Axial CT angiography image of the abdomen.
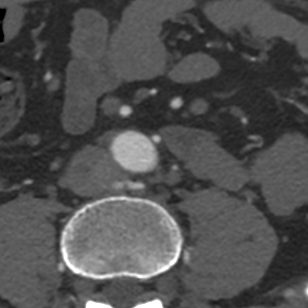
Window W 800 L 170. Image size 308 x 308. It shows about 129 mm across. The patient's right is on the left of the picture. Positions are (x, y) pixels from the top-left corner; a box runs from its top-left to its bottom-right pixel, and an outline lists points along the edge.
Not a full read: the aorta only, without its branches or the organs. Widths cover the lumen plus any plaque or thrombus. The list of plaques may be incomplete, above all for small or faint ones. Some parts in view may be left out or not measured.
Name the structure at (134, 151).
Contrast-filled lumen of the abdominal aorta.
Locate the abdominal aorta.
Outline (124, 133) (138, 133) (150, 141) (154, 162) (147, 169) (127, 169) (114, 157) (114, 139).
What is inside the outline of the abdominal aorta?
Contrast-filled lumen: about 320 HU.
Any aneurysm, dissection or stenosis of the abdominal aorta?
Normal.
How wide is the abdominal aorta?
19 x 15 mm.